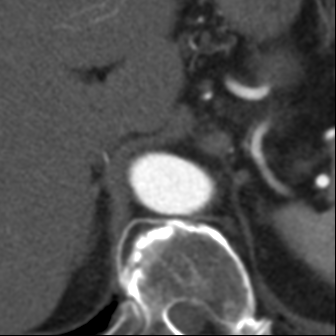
Axial CT angiogram image of the aorta.
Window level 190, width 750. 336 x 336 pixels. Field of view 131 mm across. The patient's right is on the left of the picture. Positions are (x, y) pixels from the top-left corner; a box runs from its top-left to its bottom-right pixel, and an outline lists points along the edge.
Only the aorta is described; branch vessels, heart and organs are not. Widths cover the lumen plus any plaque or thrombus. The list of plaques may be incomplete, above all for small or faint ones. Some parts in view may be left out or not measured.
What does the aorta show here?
Aorta: (130, 154)-(211, 215)
- finding: not aneurysmal, dissected or narrowed
- size: short axis about 23 mm (oblique cut)
- patent lumen: near 520 HU